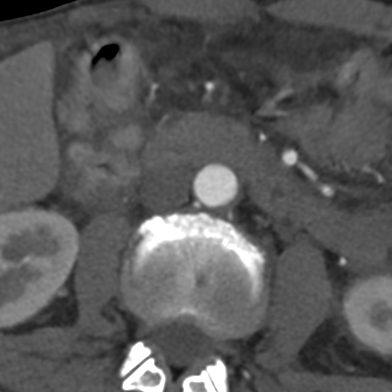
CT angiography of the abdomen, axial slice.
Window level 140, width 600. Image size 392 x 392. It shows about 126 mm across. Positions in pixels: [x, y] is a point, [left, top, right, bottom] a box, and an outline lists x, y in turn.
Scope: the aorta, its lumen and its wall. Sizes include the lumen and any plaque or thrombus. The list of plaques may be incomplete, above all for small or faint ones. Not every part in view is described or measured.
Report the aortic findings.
Abdominal aorta [196, 165, 234, 204]: single lumen, without aneurysm or stenosis, about 13 mm across.